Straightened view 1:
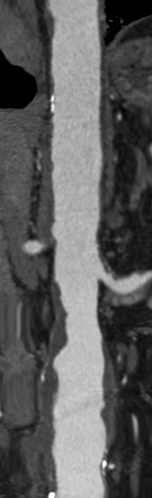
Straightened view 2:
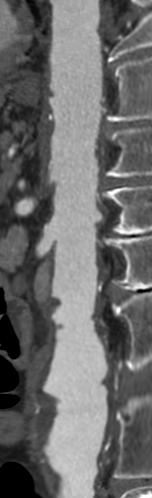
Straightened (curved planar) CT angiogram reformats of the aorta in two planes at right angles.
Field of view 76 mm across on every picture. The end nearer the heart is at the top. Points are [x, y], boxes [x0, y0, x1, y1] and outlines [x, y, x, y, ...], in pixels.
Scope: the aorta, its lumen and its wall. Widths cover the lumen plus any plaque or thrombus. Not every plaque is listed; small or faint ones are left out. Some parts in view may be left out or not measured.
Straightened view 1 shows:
[{"segment": "aorta from the descending thoracic part to the abdominal part", "location": "[46, 0, 107, 282]", "finding": "not aneurysmal, dissected or narrowed", "size": "up to about 24 mm wide on this picture", "non-calcified plaque or thrombus": "outline [97, 0, 102, 0, 103, 14, 99, 20, 96, 13]"},
{"segment": "abdominal aorta", "location": "[35, 278, 118, 497]", "finding": "aneurysmal", "size": "greatest width here about 38 mm", "patent lumen": "outline [58, 278, 91, 281, 97, 287, 95, 318, 105, 366, 100, 416, 105, 450, 98, 468, 102, 497, 57, 497, 52, 446, 60, 380, 54, 374, 54, 361, 68, 339, 68, 312], about 430 HU", "non-calcified plaque or thrombus": "[47, 394]; [54, 486]; [109, 389]", "wall calcification": "[51, 495]"}]
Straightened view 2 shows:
[{"segment": "aorta from the descending thoracic part to the abdominal part", "location": "[44, 0, 106, 297]", "finding": "not aneurysmal, dissected or narrowed", "size": "up to about 25 mm wide on this picture", "non-calcified plaque or thrombus": "[100, 157]; [101, 12]"},
{"segment": "abdominal aorta", "location": "[28, 265, 119, 497]", "finding": "aneurysmal", "size": "up to about 40 mm wide on this picture", "patent lumen": "[79, 401]", "non-calcified plaque or thrombus": "[46, 410]; [97, 484]"}]
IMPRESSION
Aneurysm of the abdominal aorta. Calcified and non-calcified wall material.